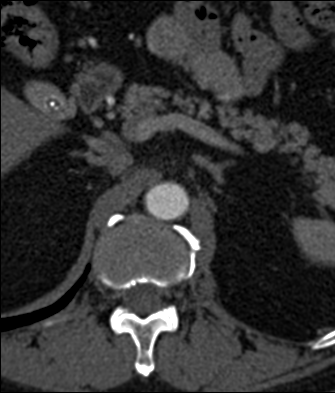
Transverse CT angiography image through the aorta.
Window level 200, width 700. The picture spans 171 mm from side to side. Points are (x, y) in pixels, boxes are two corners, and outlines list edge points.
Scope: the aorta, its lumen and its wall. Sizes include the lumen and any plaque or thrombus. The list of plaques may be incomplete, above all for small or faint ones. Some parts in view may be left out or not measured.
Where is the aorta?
(145, 183)-(188, 219).
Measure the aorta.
22 x 19 mm.
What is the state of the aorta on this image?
Single lumen, without aneurysm or stenosis.
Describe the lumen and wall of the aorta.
Patent lumen: near 300 HU.